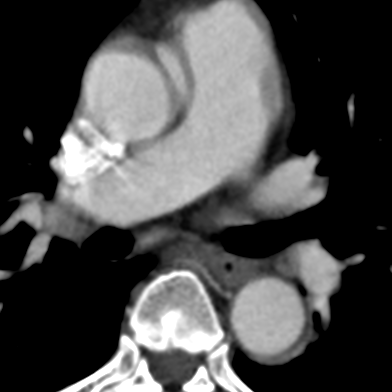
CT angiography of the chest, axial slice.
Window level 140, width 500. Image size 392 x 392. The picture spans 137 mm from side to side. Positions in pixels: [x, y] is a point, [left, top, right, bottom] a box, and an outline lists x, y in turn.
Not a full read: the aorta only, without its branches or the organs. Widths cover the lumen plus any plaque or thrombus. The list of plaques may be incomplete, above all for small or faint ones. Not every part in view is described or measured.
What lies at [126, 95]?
Lumen of the ascending aorta.
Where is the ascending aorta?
[85, 53, 166, 139].
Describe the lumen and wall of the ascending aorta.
Lumen: near 260 HU.
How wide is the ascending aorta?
33 x 27 mm.
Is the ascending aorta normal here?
Not aneurysmal, dissected or narrowed.
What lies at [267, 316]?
Lumen of the descending aorta.
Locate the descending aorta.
[233, 280, 301, 352].
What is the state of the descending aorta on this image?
Normal.
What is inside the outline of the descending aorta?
Lumen: near 240 HU.
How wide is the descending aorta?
About 24 mm across.